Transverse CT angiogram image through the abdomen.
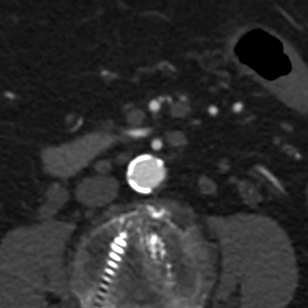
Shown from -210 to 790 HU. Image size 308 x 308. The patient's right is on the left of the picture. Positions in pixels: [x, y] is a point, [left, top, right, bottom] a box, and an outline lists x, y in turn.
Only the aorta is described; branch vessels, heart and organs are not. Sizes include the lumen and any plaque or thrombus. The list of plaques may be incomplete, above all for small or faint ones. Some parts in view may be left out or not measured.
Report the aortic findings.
[{"segment": "abdominal aorta", "location": "outline [134, 152, 144, 152, 162, 159, 162, 177, 149, 192, 129, 188, 120, 175, 120, 170]", "finding": "single lumen, without aneurysm or stenosis", "patent lumen": "outline [140, 161, 162, 165, 162, 177, 153, 186, 138, 186, 132, 180, 131, 170]", "wall calcification": "[134, 185]"}]